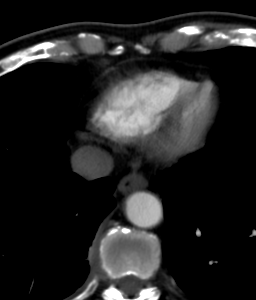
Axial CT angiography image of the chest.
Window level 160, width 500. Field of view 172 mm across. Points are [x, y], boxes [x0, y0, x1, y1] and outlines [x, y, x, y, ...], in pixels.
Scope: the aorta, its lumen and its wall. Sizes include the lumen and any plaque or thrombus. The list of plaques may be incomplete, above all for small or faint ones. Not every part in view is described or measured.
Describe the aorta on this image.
Descending thoracic aorta [126, 192, 161, 227]: no aneurysm, dissection or stenosis, about 24 mm across.